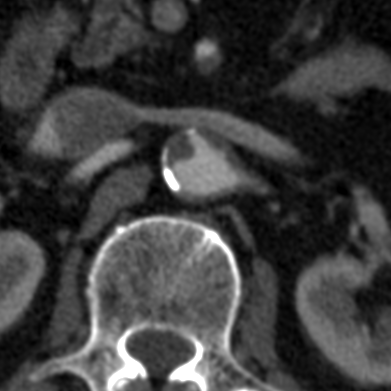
Axial CT angiogram image of the abdomen.
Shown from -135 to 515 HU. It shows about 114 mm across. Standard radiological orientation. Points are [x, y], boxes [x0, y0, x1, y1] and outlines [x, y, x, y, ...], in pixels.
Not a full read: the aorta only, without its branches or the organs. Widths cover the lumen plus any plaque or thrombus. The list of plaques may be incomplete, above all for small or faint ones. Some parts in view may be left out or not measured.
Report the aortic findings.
Abdominal aorta: [163, 127, 235, 200]
- finding: not aneurysmal, dissected or narrowed
- size: about 22 mm across
- patent lumen: [206, 172]
- non-calcified plaque or thrombus: outline [182, 132, 189, 137, 194, 151, 188, 159, 172, 161, 171, 143], on the right anterior side; outline [202, 130, 214, 132, 233, 151, 235, 163, 231, 164, 221, 149, 209, 145, 200, 134], on the left anterior side
- calcified plaque: [169, 177], on the right side